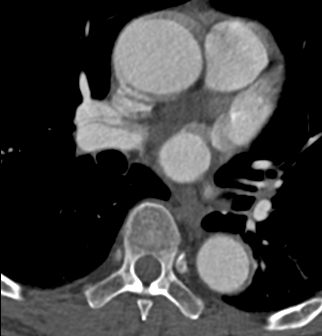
Transverse CT angiography image through the chest.
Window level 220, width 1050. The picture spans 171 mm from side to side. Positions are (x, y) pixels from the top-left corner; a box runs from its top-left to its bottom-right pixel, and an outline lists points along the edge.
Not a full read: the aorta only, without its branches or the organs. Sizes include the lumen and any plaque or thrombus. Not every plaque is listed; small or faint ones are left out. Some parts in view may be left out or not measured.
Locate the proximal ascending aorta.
(115, 16)-(201, 93).
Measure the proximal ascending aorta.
About 42 mm wide, cut at a slant.
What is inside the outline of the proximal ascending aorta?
Contrast-filled lumen: near 380 HU.
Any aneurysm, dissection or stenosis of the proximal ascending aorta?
Wider than usual; no dissection or stenosis.
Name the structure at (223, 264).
Contrast-filled lumen of the descending thoracic aorta.
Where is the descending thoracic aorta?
(198, 237)-(247, 291).
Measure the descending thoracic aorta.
30 x 27 mm.
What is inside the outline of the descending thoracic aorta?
Contrast-filled lumen: near 390 HU.
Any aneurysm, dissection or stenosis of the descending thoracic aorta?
Single lumen, without aneurysm or stenosis.